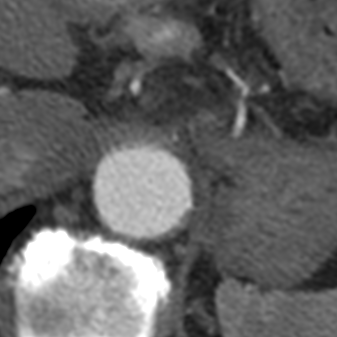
CT angiogram of the aorta, axial slice.
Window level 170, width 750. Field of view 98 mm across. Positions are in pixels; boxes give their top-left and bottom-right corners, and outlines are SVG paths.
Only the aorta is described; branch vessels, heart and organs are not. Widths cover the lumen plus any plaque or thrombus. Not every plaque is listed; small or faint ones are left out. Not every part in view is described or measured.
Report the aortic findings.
Aorta: outline M126 141H157L186 167L190 176L193 206L170 232L158 237L127 239L113 232L99 217L93 191L97 165L114 146Z
- finding: wider than usual
- size: 30 x 29 mm
- lumen: about 330 HU